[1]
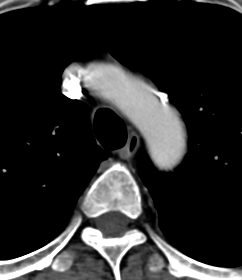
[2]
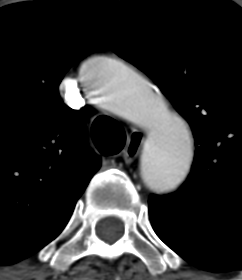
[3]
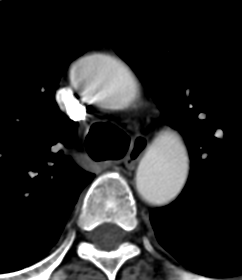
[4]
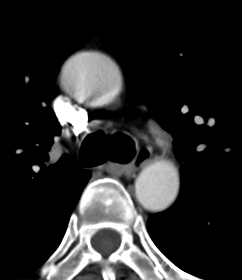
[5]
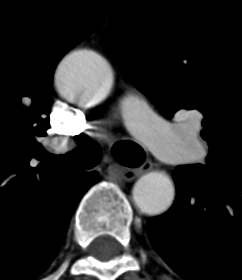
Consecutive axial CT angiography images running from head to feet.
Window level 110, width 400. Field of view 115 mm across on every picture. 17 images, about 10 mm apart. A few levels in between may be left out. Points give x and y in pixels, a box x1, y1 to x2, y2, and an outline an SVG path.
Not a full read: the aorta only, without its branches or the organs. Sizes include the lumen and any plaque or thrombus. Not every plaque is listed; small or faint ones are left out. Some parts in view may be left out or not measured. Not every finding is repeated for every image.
Image 3. Ascending aorta outline M93 54L113 57L123 63L134 77L137 96L126 107L122 109L103 107L86 103L77 96L70 82V69L83 57Z: single lumen, without aneurysm or stenosis, short axis about 25 mm (oblique cut). Descending aorta outline M162 132H175L182 142L186 153V175L179 191L171 199L164 203H152L138 192L136 170L148 146Z: single lumen, without aneurysm or stenosis, about 23 mm wide, cut at a slant.
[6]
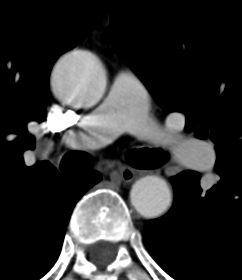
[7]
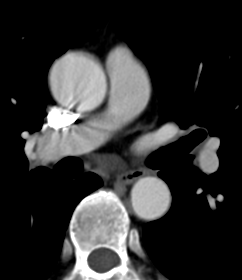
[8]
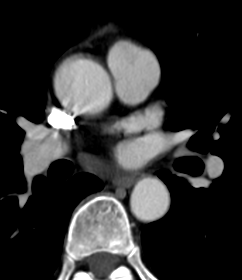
Image 8. Descending aorta outline M143 178L157 179L168 193L167 209L162 215L151 220L138 218L131 209V194L135 185Z: no aneurysm, dissection or stenosis, measuring 20 by 18 mm.
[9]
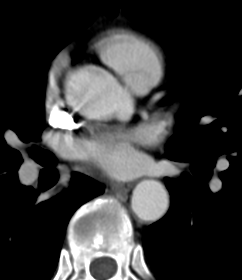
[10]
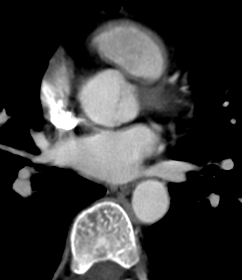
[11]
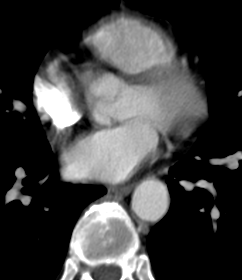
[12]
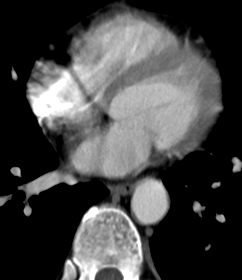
Image 9. Descending aorta outline M144 179L156 180L167 192V207L154 220L141 219L131 206L132 192Z: single lumen, without aneurysm or stenosis, about 19 mm across.
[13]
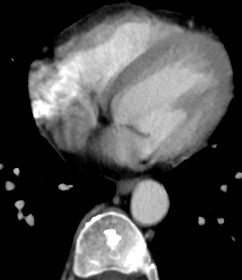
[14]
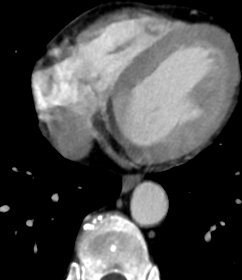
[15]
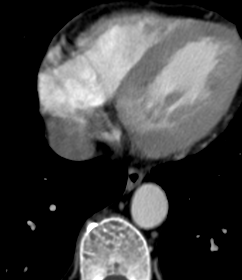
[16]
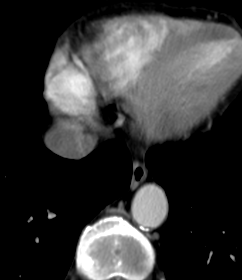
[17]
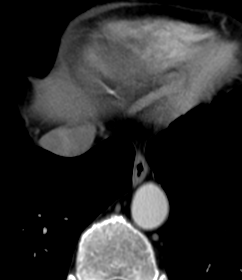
Image 13. Descending aorta outline M143 180L158 183L167 194V209L152 223H141L132 214V195L135 186Z: no aneurysm, dissection or stenosis, 21 x 17 mm.
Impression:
No aneurysm, dissection or stenosis on these images. Atherosclerosis, with calcified plaque.